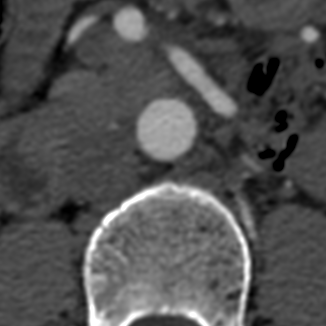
Transverse CT angiogram image through the abdomen.
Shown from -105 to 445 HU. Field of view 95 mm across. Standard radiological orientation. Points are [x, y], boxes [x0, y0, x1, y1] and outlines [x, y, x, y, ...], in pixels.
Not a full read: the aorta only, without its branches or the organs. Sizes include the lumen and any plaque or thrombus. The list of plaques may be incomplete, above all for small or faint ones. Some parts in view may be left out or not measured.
Aorta:
Abdominal aorta [140, 100, 194, 157]: normal, 17 x 16 mm. Patent lumen: about 250 HU.
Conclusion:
Normal aorta here.